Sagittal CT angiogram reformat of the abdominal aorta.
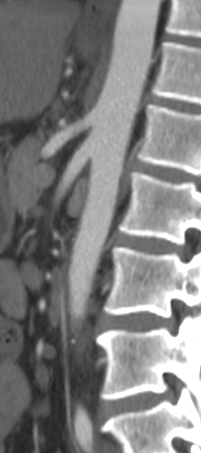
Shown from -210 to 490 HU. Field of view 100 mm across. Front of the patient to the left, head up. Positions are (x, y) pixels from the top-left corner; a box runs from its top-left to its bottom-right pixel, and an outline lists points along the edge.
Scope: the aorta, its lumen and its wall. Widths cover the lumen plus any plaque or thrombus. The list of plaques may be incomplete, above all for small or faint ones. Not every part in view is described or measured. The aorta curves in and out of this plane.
Aorta:
Aorta from the descending thoracic part to the abdominal part outline (123, 0) (159, 0) (150, 61) (123, 151) (106, 249) (95, 270) (97, 274) (91, 278) (83, 313) (72, 316) (70, 279) (65, 268) (70, 253) (69, 241) (87, 201) (84, 195) (92, 164) (88, 150) (93, 116) (111, 64) (116, 23): single lumen, without aneurysm or stenosis, greatest width here about 19 mm. Non-calcified plaque or thrombus: (75, 230).
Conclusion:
No aneurysm, dissection or stenosis here. Atherosclerosis, with non-calcified plaque or thrombus.